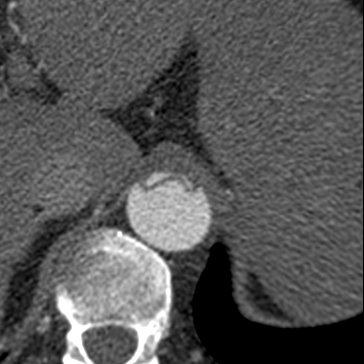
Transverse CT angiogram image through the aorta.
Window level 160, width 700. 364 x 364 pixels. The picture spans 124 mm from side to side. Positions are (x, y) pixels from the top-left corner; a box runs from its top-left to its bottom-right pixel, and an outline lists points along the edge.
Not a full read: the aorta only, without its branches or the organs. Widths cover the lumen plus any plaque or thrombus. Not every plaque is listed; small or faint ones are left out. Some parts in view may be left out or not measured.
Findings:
Aorta (128, 172)-(209, 250): dissection, with two lumens, measuring 30 by 25 mm. True lumen: (155, 179), on the anterior side; (188, 187), on the left anterior side. False lumen: (160, 231), near 310 HU.
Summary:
Dissection of the aorta.